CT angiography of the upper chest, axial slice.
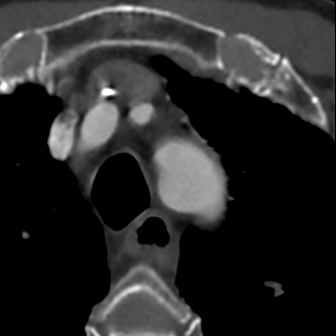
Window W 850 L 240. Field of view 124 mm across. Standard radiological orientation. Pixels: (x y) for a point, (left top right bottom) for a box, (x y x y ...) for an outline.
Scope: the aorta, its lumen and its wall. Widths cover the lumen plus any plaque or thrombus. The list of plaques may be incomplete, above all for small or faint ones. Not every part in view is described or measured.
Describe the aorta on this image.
Aortic arch: (154 138 224 219)
- finding: not aneurysmal, dissected or narrowed
- size: about 24 mm wide, cut at a slant
- contrast-filled lumen: near 340 HU